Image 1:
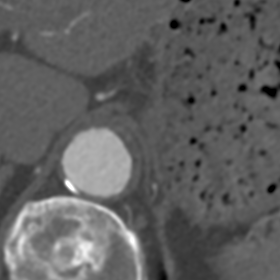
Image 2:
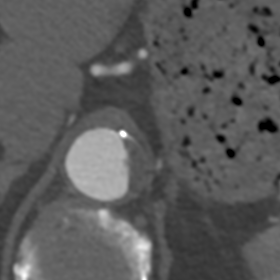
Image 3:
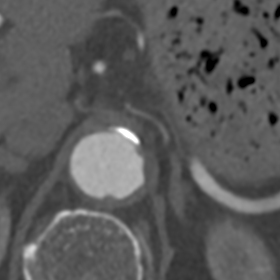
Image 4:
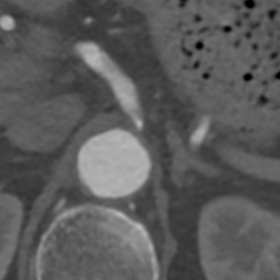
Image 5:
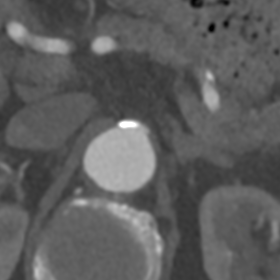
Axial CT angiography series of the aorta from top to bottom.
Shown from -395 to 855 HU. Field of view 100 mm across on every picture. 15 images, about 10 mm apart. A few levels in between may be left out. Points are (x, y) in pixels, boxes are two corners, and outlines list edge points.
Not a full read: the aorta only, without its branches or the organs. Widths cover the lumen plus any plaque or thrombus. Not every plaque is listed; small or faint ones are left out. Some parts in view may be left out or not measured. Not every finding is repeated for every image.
Image 2. Aorta (65, 125)-(150, 205): mildly dilated, 31 x 28 mm. Lumen: (99, 159), along the right wall. Non-calcified wall material: (139, 170), along the left wall. Calcified plaque: (123, 134), along the left anterior wall.
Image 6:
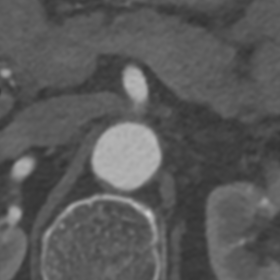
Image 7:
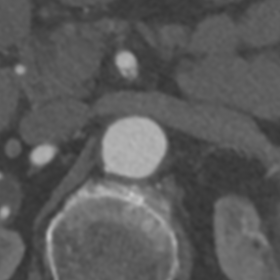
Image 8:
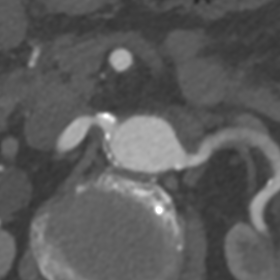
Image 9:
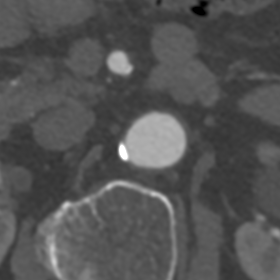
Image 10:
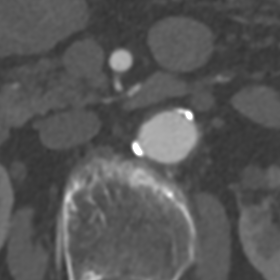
Image 6. Abdominal aorta (93, 123)-(160, 190): single lumen, without aneurysm or stenosis, diameter about 24 mm.
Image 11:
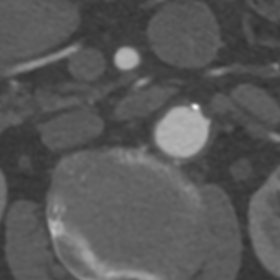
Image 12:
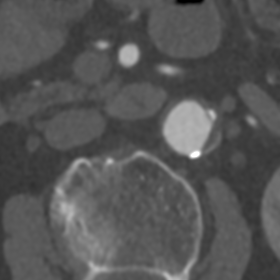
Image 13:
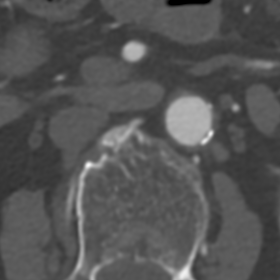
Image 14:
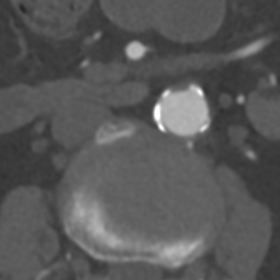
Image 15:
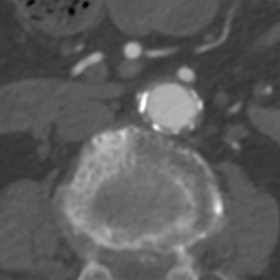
Image 13. Abdominal aorta (166, 97)-(214, 145): not aneurysmal, dissected or narrowed, 19 x 17 mm. Calcified plaque: (210, 133), along the left posterior wall.
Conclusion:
Mild dilatation of the aorta, seen from images 2 to 5. No dissection or stenosis on these images. Atherosclerosis, with calcified plaque and non-calcified plaque or thrombus.